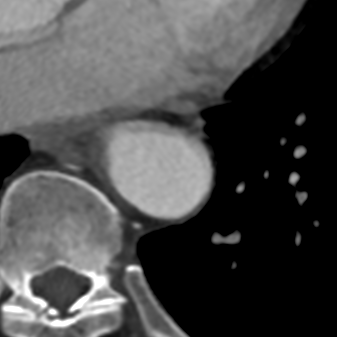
Axial CT angiography image of the chest.
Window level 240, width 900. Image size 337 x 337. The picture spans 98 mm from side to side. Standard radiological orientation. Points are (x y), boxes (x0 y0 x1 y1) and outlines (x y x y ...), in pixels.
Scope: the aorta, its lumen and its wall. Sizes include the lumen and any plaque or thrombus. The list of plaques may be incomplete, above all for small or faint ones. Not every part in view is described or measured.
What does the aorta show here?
Descending aorta (109 122 210 218): single lumen, without aneurysm or stenosis, short axis about 25 mm (oblique cut).